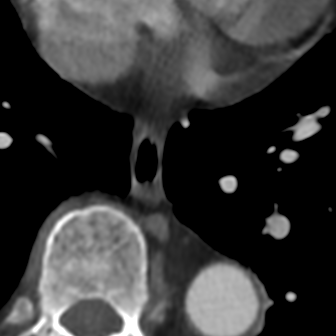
CT angiogram of the chest, axial slice.
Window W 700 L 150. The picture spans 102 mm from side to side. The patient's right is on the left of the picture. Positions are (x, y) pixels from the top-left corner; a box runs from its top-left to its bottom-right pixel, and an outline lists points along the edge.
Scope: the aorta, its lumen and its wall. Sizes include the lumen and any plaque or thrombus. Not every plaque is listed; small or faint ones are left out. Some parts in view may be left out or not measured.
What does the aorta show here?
[{"segment": "descending aorta", "location": "(188, 267)-(256, 334)", "finding": "single lumen, without aneurysm or stenosis", "size": "partly outside the picture"}]